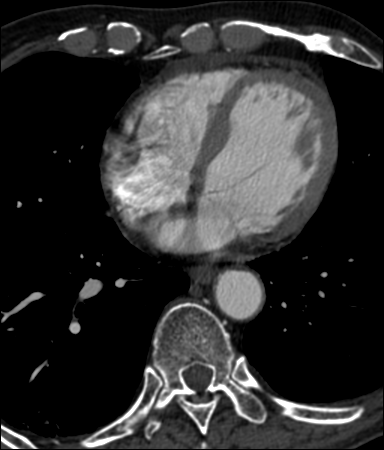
Transverse CT angiogram image through the chest.
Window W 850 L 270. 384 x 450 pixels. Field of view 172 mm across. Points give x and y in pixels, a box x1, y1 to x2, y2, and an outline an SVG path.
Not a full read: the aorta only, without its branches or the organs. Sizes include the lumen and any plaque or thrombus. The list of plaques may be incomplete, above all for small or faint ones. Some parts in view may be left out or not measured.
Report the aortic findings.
Descending aorta x1=213 y1=269 x2=264 y2=320: no aneurysm, dissection or stenosis, 24 x 23 mm. Contrast-filled lumen: (x=238, y=294), near 370 HU.